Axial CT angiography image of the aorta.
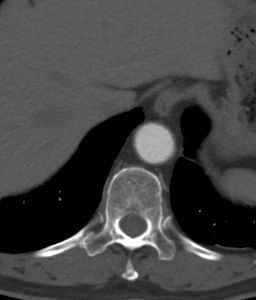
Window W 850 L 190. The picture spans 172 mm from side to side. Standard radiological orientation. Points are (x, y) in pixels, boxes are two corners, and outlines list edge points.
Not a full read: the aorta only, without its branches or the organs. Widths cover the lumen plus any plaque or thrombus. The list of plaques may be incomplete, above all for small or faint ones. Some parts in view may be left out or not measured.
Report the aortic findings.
[{"segment": "aorta", "location": "outline (148, 122) (160, 123) (171, 134) (172, 150) (169, 155) (161, 161) (144, 161) (133, 150) (133, 134) (141, 125)", "finding": "not aneurysmal, dissected or narrowed", "size": "diameter about 28 mm"}]